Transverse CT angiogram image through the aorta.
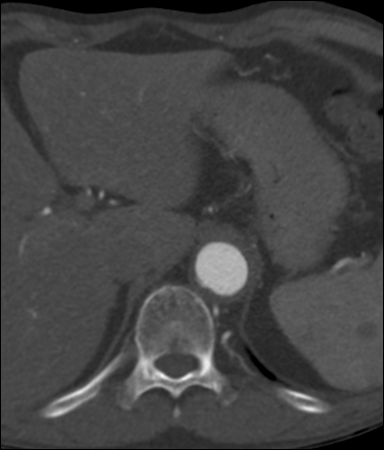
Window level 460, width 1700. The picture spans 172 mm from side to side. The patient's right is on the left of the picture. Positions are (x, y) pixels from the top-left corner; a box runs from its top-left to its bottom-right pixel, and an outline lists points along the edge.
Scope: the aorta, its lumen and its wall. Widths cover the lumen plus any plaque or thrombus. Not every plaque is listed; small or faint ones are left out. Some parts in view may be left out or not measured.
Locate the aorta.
Outline (214, 230) (230, 230) (240, 234) (248, 242) (252, 252) (251, 279) (248, 287) (237, 299) (227, 303) (214, 303) (204, 299) (195, 290) (191, 280) (194, 247) (204, 234).
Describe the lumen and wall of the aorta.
Patent lumen: (221, 268), near 780 HU. Non-calcified plaque or thrombus: outline (192, 280) (222, 297) (232, 296) (243, 287) (246, 287) (246, 290) (231, 302) (214, 303) (204, 299) (195, 290), on the posterior side; outline (214, 230) (230, 230) (240, 234) (251, 248) (252, 267) (248, 266) (242, 251) (225, 240) (211, 240) (192, 256) (197, 241) (204, 234), along the anterior wall.
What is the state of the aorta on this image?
Wider than usual; no dissection or stenosis.
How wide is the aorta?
About 31 mm across.